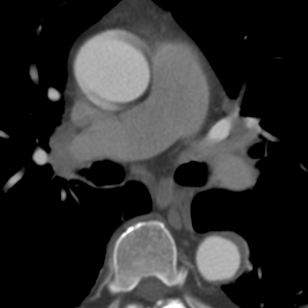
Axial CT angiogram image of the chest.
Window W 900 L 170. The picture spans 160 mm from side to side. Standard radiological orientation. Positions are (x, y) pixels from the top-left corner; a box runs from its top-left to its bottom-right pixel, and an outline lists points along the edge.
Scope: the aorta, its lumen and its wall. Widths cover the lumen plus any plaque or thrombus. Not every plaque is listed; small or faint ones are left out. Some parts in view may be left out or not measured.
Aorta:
Proximal ascending aorta (76, 33)-(148, 100): borderline in width, below aneurysm size; no dissection or stenosis, 39 x 34 mm.
Descending thoracic aorta (198, 233)-(243, 278): no aneurysm, dissection or stenosis, 26 x 24 mm. Contrast-filled lumen: (218, 258). Non-calcified plaque or thrombus: (233, 240), along the left anterior wall, about 50 HU.
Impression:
Borderline calibre of the proximal ascending aorta. Atherosclerosis, with non-calcified plaque or thrombus.